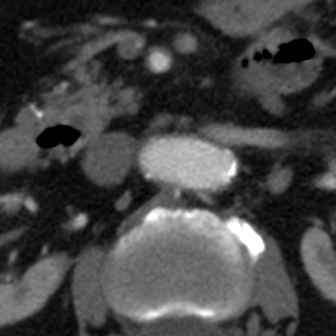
Transverse CT angiography image through the abdomen.
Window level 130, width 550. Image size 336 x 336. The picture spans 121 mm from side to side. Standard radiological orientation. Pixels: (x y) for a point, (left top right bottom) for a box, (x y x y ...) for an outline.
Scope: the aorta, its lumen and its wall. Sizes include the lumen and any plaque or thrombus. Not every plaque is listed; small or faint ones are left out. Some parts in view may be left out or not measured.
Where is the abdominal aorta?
Outline (171 138 201 141 219 151 226 151 235 160 234 175 224 185 216 187 187 187 152 176 142 164 142 154 155 139).
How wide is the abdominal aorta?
Cut lengthwise, about 17 mm wide.
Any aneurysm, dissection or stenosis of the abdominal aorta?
Single lumen, without aneurysm or stenosis.
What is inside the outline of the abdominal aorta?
Contrast-filled lumen: about 240 HU. Wall calcification: (231 172).